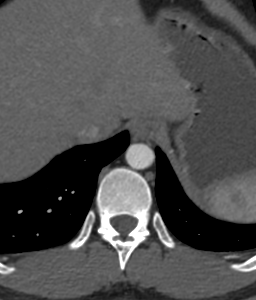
Transverse CT angiography image through the aorta.
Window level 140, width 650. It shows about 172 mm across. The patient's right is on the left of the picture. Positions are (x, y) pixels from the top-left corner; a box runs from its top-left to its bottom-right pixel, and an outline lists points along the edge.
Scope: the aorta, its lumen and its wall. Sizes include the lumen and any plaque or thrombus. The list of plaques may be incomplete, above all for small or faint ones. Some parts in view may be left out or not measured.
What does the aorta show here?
Aorta outline (135, 144) (147, 146) (153, 154) (151, 162) (142, 168) (133, 167) (127, 160) (127, 152) (129, 148): unremarkable, about 17 mm across.